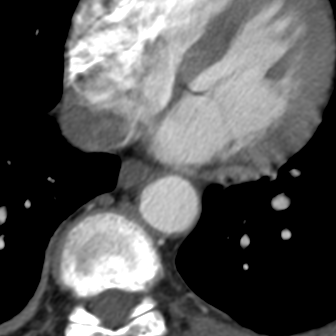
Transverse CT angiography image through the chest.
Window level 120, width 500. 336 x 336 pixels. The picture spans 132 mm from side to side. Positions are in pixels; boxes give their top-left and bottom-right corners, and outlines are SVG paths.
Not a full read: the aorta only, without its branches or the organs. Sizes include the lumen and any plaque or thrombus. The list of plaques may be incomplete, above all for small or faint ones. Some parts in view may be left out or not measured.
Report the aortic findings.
Descending aorta: outline M168 176H179L192 188L196 197V213L180 231H161L144 217L142 210V192Z
- finding: no aneurysm, dissection or stenosis
- size: about 22 mm across